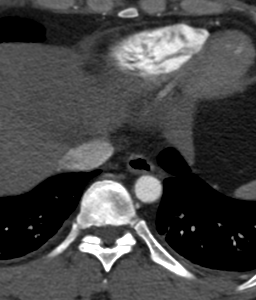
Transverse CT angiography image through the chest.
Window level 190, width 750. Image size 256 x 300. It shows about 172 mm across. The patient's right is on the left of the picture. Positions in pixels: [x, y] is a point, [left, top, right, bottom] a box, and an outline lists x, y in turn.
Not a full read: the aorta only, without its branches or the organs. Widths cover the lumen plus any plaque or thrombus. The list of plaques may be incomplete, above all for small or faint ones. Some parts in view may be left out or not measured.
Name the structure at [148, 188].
Contrast-filled lumen of the descending thoracic aorta.
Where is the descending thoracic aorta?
[135, 176, 160, 201].
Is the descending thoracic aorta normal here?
Not aneurysmal, dissected or narrowed.
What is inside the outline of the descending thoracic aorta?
Contrast-filled lumen: near 390 HU.
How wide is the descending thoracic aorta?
18 x 17 mm.